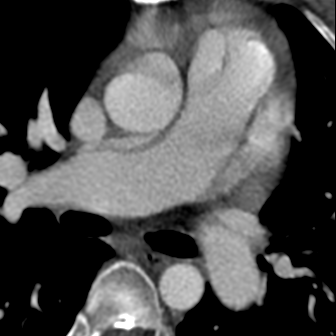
Axial CT angiography image of the chest.
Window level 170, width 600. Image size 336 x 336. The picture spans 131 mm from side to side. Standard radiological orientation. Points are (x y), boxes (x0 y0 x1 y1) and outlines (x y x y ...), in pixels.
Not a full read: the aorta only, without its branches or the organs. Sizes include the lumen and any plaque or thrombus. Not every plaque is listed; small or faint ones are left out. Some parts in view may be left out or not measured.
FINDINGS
Ascending aorta (105 54 180 131): normal, about 26 mm wide, cut at a slant.
Descending thoracic aorta (160 265 202 307): normal, diameter about 17 mm.
Impression:
Normal aorta here.